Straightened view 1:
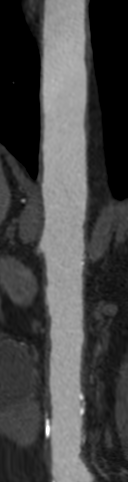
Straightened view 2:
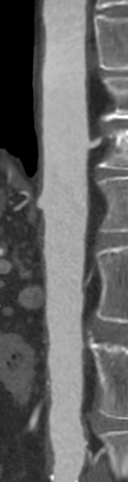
CT angiography: the aorta straightened along its center line, two perpendicular views.
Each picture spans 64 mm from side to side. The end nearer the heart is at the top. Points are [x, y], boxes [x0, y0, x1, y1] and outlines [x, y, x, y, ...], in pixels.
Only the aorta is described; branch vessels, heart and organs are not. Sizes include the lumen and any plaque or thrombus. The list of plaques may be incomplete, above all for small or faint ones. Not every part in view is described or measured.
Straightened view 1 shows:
Aorta from the descending thoracic part to the abdominal part outline [42, 0, 83, 0, 87, 129, 78, 368, 85, 430, 80, 459, 89, 475, 80, 481, 51, 481, 45, 454, 44, 387, 52, 371, 45, 366]: not aneurysmal, dissected or narrowed, up to about 21 mm wide on this picture. Non-calcified plaque or thrombus: outline [48, 390, 53, 406, 51, 413, 46, 410, 45, 406, 44, 394]; outline [48, 331, 52, 351, 50, 364, 46, 366, 45, 341, 47, 336, 45, 333]; outline [47, 439, 50, 439, 52, 443, 52, 467, 49, 467, 46, 461]. Calcified plaque: [47, 429]; [81, 411].
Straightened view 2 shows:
Aorta from the descending thoracic part to the abdominal part outline [46, 0, 84, 0, 89, 145, 78, 419, 88, 431, 81, 434, 78, 481, 50, 481, 45, 461, 51, 411, 44, 375, 51, 368, 43, 342, 49, 295, 47, 227, 39, 200, 45, 189, 40, 120]: not aneurysmal, dissected or narrowed, greatest width here about 22 mm. Non-calcified plaque or thrombus: [49, 402]; [51, 461]. Calcified plaque: [52, 477]; [75, 481].
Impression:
No aneurysm, dissection or stenosis here. Atherosclerosis, with calcified and non-calcified wall material.